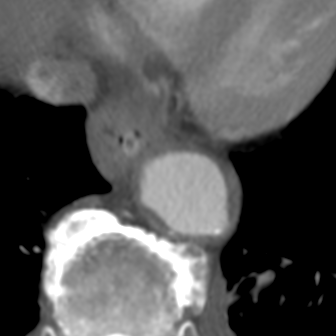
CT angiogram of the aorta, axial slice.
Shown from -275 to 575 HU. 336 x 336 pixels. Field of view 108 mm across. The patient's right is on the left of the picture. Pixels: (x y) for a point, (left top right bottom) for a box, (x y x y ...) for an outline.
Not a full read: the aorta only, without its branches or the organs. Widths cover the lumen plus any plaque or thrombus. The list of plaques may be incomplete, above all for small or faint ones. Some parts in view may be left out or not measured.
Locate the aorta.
Outline (166 142 206 146 234 172 238 182 238 207 221 235 181 239 155 226 139 210 135 199 137 167 156 146).
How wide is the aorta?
About 31 mm wide, cut at a slant.
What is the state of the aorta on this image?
Mild dilatation; no dissection or stenosis.
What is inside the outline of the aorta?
Patent lumen: (183 188). Non-calcified plaque or thrombus: outline (140 204 150 209 165 226 155 226 139 210), on the right posterior side; outline (166 142 206 146 227 163 238 182 238 207 232 219 228 218 226 184 218 165 196 151 166 151 149 156 156 146), along the left anterior wall.